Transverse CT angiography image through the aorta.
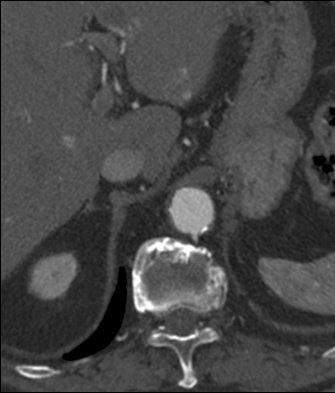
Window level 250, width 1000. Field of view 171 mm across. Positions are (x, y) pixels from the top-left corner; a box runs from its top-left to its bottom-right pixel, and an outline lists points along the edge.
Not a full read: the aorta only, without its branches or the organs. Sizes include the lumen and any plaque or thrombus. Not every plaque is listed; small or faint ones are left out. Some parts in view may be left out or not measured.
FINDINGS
Aorta (169, 189)-(211, 233): single lumen, without aneurysm or stenosis, diameter about 23 mm. Calcified plaque: (205, 228), on the left posterior side.
Summary:
No aneurysm, dissection or stenosis here. Atherosclerosis, with aortic wall calcification.